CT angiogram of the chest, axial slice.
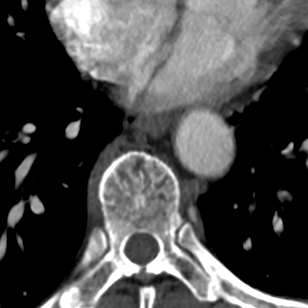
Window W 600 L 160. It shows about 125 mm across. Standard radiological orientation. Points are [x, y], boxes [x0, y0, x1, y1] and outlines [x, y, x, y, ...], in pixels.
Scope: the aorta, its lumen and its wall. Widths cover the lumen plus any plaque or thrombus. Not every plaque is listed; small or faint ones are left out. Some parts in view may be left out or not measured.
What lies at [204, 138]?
Lumen of the descending aorta.
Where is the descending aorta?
[173, 111, 237, 171].
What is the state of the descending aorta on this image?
Single lumen, without aneurysm or stenosis.
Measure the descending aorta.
Measuring 27 by 24 mm.
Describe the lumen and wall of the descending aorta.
Lumen: about 250 HU.